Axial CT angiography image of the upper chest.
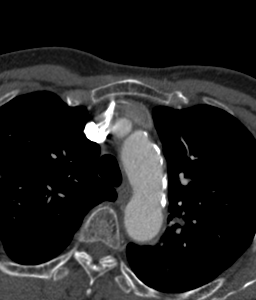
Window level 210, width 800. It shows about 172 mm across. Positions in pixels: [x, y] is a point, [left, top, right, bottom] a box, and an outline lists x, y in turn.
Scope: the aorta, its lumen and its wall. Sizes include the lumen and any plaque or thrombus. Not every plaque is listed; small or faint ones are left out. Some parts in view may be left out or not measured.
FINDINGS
Aortic arch [121, 130, 167, 240]: not aneurysmal, dissected or narrowed, cut lengthwise, about 26 mm wide. Contrast-filled lumen: near 300 HU. Calcified plaque: [145, 133]; [163, 202].
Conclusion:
No aneurysm, dissection or stenosis here. Atherosclerosis, with calcified plaque.